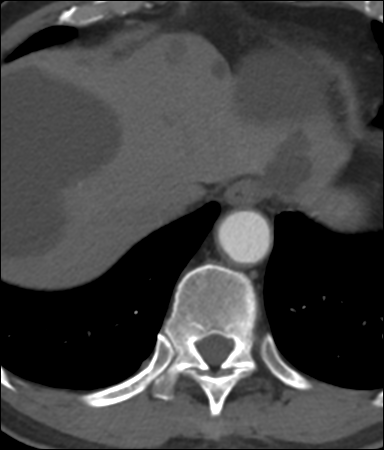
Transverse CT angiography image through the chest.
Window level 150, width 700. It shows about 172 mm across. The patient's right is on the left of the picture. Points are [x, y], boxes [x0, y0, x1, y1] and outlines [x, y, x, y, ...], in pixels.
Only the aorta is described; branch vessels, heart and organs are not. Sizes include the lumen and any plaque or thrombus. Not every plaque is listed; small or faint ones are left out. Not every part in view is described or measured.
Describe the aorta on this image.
Descending thoracic aorta [215, 212, 267, 266]: not aneurysmal, dissected or narrowed, diameter about 24 mm. Non-calcified plaque or thrombus: outline [215, 239, 219, 240, 234, 261, 241, 263, 240, 266, 234, 266, 219, 254], along the right posterior wall.